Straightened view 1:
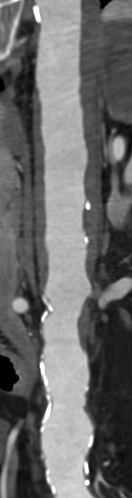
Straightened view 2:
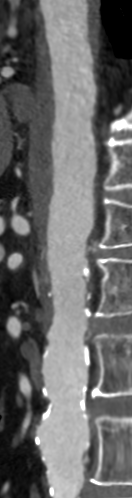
CT angiography: the aorta straightened along its center line, two perpendicular views.
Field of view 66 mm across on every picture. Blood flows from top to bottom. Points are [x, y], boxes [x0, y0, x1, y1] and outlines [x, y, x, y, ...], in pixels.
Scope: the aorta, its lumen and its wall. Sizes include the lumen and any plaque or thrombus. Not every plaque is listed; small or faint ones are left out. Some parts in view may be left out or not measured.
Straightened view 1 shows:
Aorta from the descending thoracic part to the abdominal part outline [34, 0, 96, 0, 96, 28, 100, 28, 93, 45, 99, 47, 93, 79, 97, 85, 93, 100, 97, 186, 93, 190, 98, 204, 94, 223, 99, 225, 94, 238, 98, 243, 94, 255, 40, 264, 33, 193, 37, 184, 32, 132, 38, 49, 29, 4]: non-enhancing wall thickening beside a narrowed lumen, up to about 30 mm wide on this picture. Lumen: outline [35, 0, 80, 0, 77, 90, 87, 154, 80, 206, 81, 229, 78, 232, 86, 254, 53, 261, 48, 259, 45, 241, 46, 147, 41, 127, 42, 102, 37, 86, 41, 15], about 310 HU. Wall thickening: outline [37, 22, 40, 24, 40, 30, 38, 44, 35, 45, 35, 23]; outline [36, 89, 41, 102, 40, 127, 45, 147, 44, 241, 48, 261, 44, 263, 39, 262, 35, 245, 37, 222, 33, 192, 37, 184, 37, 159, 32, 132]; outline [81, 0, 98, 3, 93, 45, 98, 49, 93, 79, 97, 116, 97, 186, 93, 190, 98, 204, 94, 223, 98, 232, 90, 256, 86, 250, 89, 239, 82, 228, 82, 213, 90, 204, 84, 192, 88, 154, 78, 90]. Calcified plaque: [36, 11]; [85, 239]; [87, 206].
Abdominal aorta outline [91, 256, 93, 283, 99, 290, 86, 304, 87, 387, 82, 409, 94, 436, 84, 458, 88, 473, 83, 476, 92, 497, 55, 497, 46, 482, 46, 460, 41, 453, 47, 400, 37, 368, 46, 344, 39, 333, 45, 310, 40, 300, 39, 265]: single lumen, without dissection or stenosis; this cut does not show the true width, greatest width here about 25 mm. Non-calcified plaque or thrombus: [44, 268]; [83, 321]; [89, 264]. Calcified plaque: [43, 318]; [48, 411]; [48, 479]; [53, 489]; [86, 469]; [90, 443].
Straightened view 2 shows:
Aorta from the descending thoracic part to the abdominal part outline [34, 0, 99, 3, 99, 48, 92, 69, 98, 136, 93, 150, 98, 180, 95, 233, 90, 235, 94, 240, 90, 252, 40, 266, 39, 223, 33, 214, 38, 201, 34, 196, 34, 134, 38, 128, 31, 121, 38, 109, 34, 106, 39, 54]: non-enhancing thickening of the wall that narrows the lumen, greatest width here about 30 mm. Lumen: [72, 139]. Wall thickening: [44, 134]; [92, 21].
Abdominal aorta outline [91, 252, 92, 291, 87, 302, 96, 315, 90, 318, 86, 332, 90, 365, 85, 412, 92, 442, 86, 450, 79, 497, 50, 497, 47, 468, 35, 442, 50, 402, 42, 393, 46, 345, 38, 267]: wider than usual, up to about 26 mm wide on this picture. Lumen: [66, 428]. Non-calcified plaque or thrombus: [46, 285]; [88, 288]. Calcified plaque: [45, 415]; [82, 404]; [86, 271].
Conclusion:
Non-enhancing wall thickening of the descending aorta and abdominal aorta. Mild dilatation of the abdominal aorta. Calcified and non-calcified wall material.